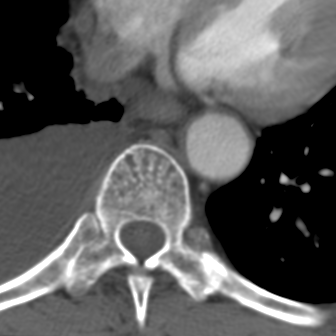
Axial CT angiography image of the chest.
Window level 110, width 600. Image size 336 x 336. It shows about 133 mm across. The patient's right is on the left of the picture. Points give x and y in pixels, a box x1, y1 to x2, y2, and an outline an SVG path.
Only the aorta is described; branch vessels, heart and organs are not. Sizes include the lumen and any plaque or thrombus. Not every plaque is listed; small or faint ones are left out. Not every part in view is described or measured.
Findings:
Descending aorta x1=187 y1=115 x2=249 y2=178: single lumen, without aneurysm or stenosis, measuring 26 by 25 mm. Contrast-filled lumen: about 200 HU.
Impression:
No aneurysm, dissection or stenosis here.